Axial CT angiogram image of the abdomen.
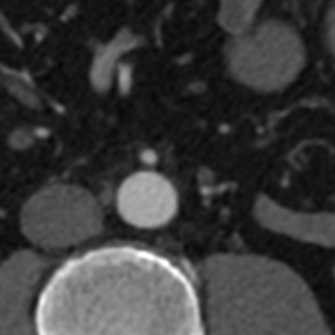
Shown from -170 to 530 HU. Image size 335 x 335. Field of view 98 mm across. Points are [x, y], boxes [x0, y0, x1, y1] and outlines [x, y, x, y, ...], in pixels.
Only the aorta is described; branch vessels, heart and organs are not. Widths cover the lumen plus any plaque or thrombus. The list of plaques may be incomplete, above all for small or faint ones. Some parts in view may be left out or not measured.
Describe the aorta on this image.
Abdominal aorta [119, 172, 175, 226]: no aneurysm, dissection or stenosis, measuring 17 by 16 mm.